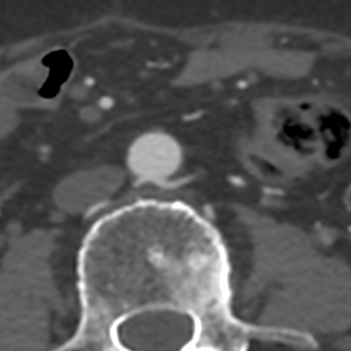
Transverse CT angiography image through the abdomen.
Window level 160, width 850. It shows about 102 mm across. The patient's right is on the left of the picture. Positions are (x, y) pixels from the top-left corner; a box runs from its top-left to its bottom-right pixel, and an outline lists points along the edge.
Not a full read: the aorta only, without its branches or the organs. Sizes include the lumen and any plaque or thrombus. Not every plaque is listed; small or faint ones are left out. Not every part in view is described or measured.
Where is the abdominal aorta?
(128, 132)-(180, 182).
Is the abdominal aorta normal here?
Not aneurysmal, dissected or narrowed.
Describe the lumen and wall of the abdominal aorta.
Contrast-filled lumen: about 330 HU.
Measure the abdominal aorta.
Diameter about 15 mm.